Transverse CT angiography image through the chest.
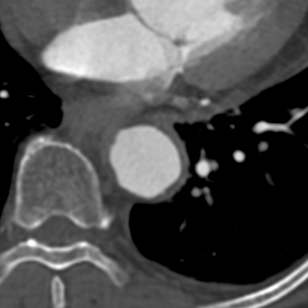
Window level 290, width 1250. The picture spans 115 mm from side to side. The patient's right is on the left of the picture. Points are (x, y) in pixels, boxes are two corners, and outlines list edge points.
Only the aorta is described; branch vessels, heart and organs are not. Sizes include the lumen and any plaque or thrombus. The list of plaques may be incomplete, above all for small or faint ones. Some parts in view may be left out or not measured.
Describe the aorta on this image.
[{"segment": "descending thoracic aorta", "location": "outline (126, 119) (156, 119) (166, 124) (186, 149) (185, 178) (175, 192) (163, 199) (135, 197) (123, 188) (108, 166) (108, 139)", "finding": "single lumen, without aneurysm or stenosis", "size": "diameter about 30 mm", "patent lumen": "outline (135, 126) (156, 128) (174, 145) (179, 157) (179, 175) (152, 197) (125, 188) (117, 179) (110, 161) (110, 150) (119, 132)", "non-calcified plaque or thrombus": "outline (126, 119) (156, 119) (166, 124) (185, 147) (186, 163) (180, 163) (175, 145) (150, 125) (121, 129) (109, 146) (112, 131), on the anterior side; outline (181, 166) (186, 168) (183, 182) (175, 192) (165, 196) (164, 189) (180, 175), on the left posterior side"}]